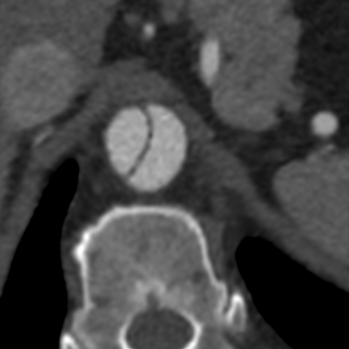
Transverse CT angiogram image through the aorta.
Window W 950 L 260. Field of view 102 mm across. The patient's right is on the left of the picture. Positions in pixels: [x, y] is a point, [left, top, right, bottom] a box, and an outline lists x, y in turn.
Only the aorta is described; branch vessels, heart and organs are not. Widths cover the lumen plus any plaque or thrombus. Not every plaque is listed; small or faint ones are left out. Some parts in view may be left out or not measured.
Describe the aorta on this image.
Aorta: [106, 104, 185, 191]
- finding: dissection
- size: measuring 25 by 23 mm
- true lumen: [128, 135], along the right wall
- false lumen: [162, 157], along the left posterior wall, near 390 HU